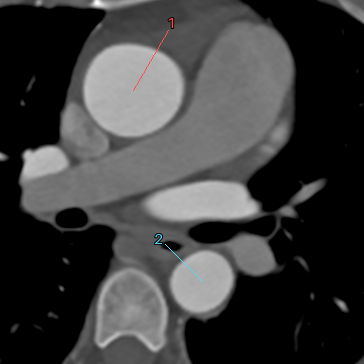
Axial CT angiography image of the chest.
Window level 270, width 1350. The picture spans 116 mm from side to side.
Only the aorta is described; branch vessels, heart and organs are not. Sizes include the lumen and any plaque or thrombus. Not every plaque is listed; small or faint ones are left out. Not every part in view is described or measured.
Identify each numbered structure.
1. Patent lumen of the ascending aorta.
2. Patent lumen of the descending aorta.
No aneurysm, dissection or stenosis here.